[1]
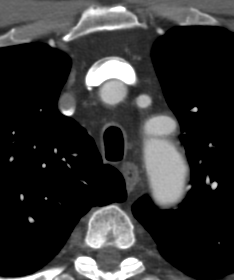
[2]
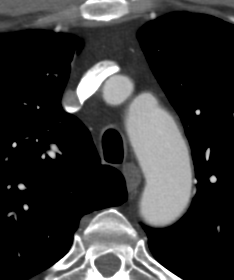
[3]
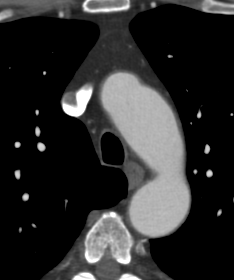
Consecutive axial CT images running from head to feet.
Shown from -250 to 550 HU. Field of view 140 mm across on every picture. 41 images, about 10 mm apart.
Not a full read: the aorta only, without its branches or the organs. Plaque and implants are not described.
Images 1-3 pass through the aortic arch.
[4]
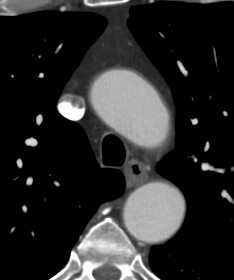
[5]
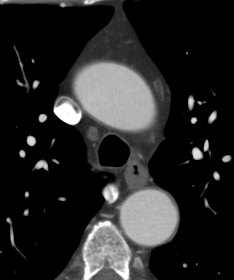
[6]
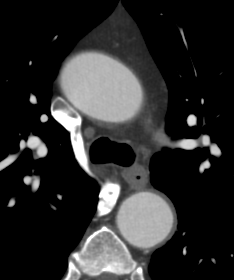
Images 4 to 6: ascending aorta and descending thoracic aorta.
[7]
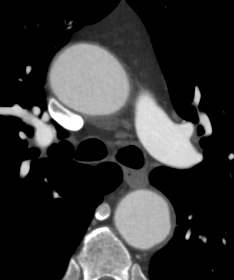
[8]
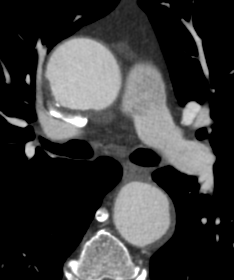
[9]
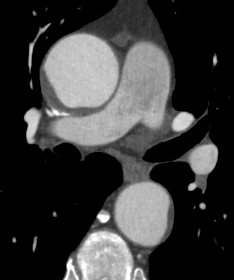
Images 7 to 9: ascending aorta and descending thoracic aorta.
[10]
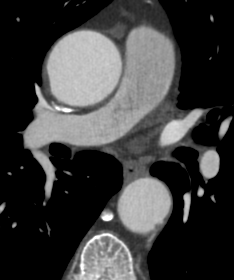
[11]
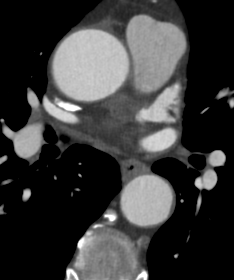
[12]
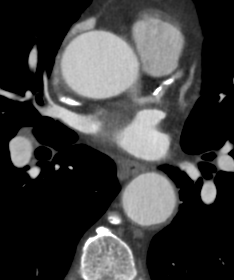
Images 10 to 12: ascending aorta and descending thoracic aorta.
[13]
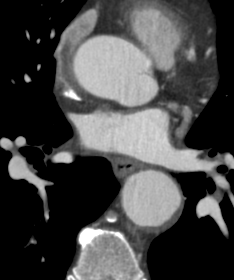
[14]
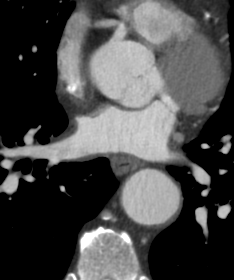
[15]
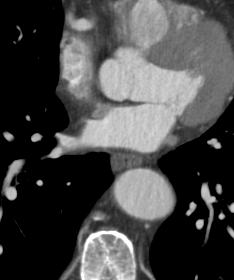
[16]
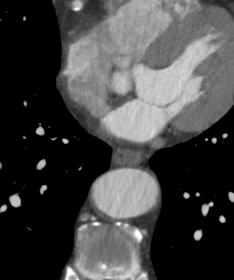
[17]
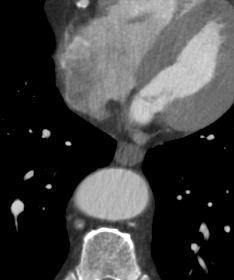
Images 13-17 pass through the ascending aorta and descending thoracic aorta.
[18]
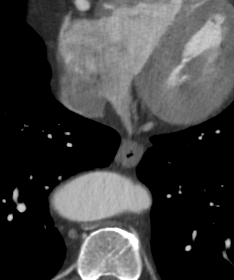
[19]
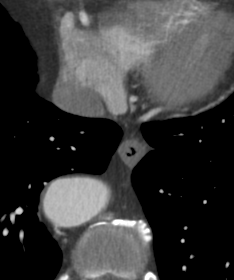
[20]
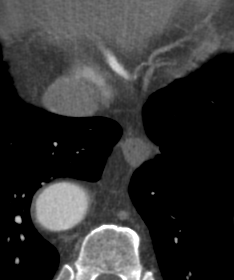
Images 18 to 20: descending thoracic aorta.
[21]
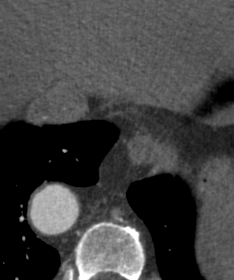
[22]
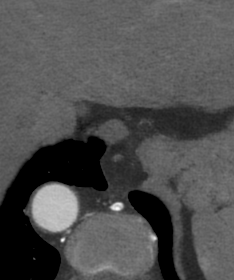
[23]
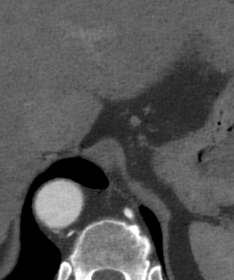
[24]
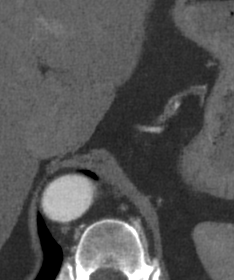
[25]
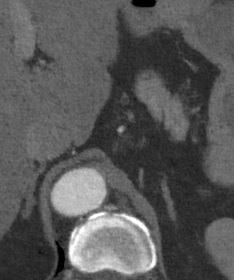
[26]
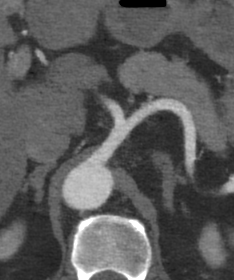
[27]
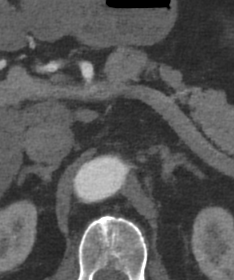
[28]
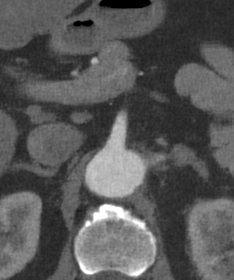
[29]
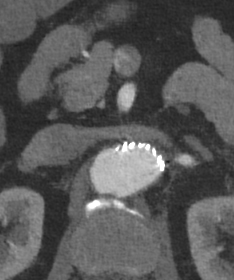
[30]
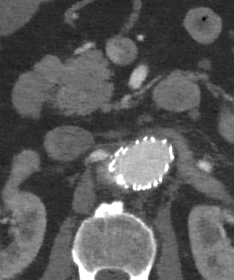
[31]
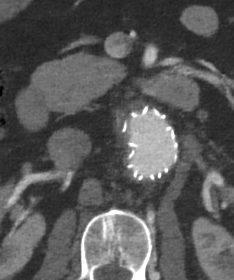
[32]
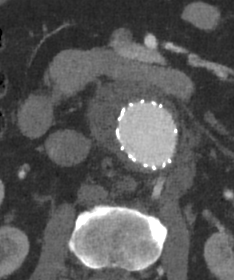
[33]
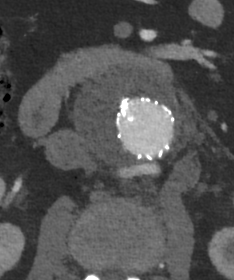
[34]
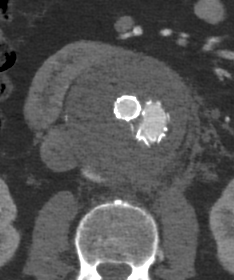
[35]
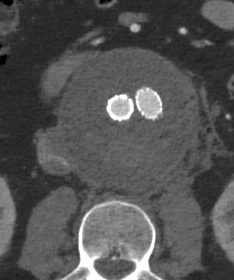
Images 32-35 pass through the abdominal aorta.
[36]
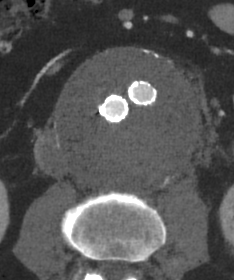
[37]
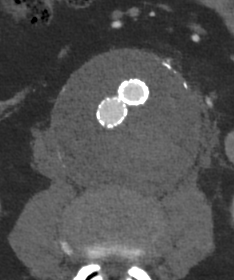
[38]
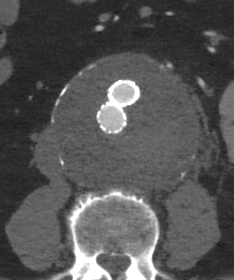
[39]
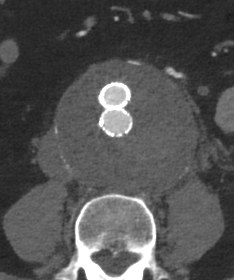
Images 36 to 39: abdominal aorta.
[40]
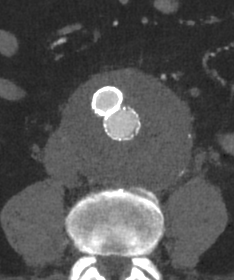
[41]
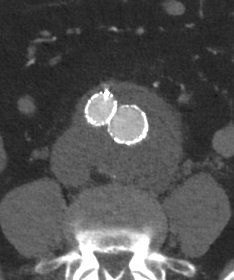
Images 40 to 41: abdominal aorta and aortic bifurcation.
Summary:
Contrast-enhanced, arterial phase. Taken as a whole, the scan shows an aortic aneurysm.